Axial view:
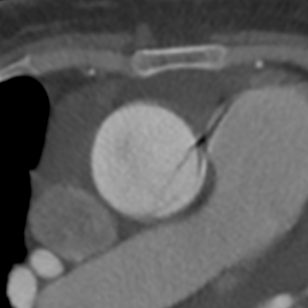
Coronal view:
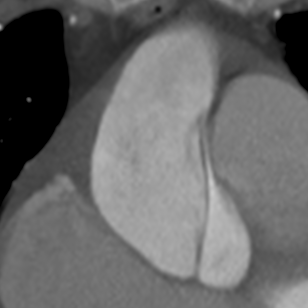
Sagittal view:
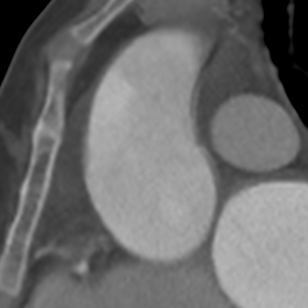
CT angiography close-ups of the aorta: axial, coronal and sagittal.
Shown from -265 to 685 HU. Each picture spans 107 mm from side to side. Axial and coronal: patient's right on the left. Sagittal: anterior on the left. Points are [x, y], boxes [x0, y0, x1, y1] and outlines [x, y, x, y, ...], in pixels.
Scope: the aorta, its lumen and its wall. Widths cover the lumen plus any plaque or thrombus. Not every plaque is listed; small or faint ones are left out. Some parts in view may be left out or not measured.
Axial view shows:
Ascending aorta [91, 101, 207, 219]: dissection, 42 x 40 mm. True lumen: outline [193, 147, 207, 154, 205, 179, 199, 192, 168, 217, 148, 215, 148, 209, 162, 198, 162, 182, 168, 170], on the left posterior side. False lumen: [134, 151], near 320 HU.
IMPRESSION
Dissection of the ascending aorta. Stanford type A dissection, since it involves the ascending aorta.